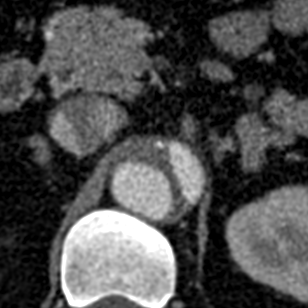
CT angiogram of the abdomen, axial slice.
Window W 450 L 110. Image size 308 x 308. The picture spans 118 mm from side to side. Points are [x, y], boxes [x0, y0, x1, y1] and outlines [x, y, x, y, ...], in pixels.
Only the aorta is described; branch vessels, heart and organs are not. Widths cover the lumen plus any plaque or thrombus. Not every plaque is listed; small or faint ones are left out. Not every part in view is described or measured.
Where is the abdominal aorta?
Outline [146, 137, 165, 138, 183, 147, 196, 160, 201, 172, 199, 195, 187, 209, 172, 218, 149, 218, 122, 204, 113, 191, 115, 168, 122, 152, 130, 144].
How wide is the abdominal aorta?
Diameter about 33 mm.
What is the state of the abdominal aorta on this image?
Aneurysm with dissection.
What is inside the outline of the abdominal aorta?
True lumen: outline [172, 143, 185, 149, 196, 160, 201, 172, 199, 195, 194, 202, 190, 202, 183, 193, 183, 186, 171, 162, 169, 145], on the left side. False lumen: outline [127, 163, 146, 166, 163, 174, 168, 182, 170, 206, 162, 218, 147, 216, 118, 200, 113, 191, 113, 179, 118, 168], on the right posterior side, about 200 HU. Non-calcified wall material: outline [146, 137, 150, 139, 152, 149, 170, 151, 173, 172, 182, 186, 185, 210, 172, 218, 163, 218, 171, 206, 171, 193, 169, 182, 162, 172, 139, 163, 117, 164, 122, 152, 130, 144], near 40 HU.